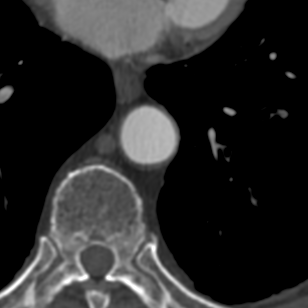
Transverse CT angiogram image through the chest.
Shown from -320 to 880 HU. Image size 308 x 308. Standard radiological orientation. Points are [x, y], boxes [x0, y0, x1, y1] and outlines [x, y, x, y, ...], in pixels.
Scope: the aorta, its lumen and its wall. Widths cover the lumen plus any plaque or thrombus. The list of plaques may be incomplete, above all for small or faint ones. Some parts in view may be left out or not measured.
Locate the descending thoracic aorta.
[122, 108, 174, 163].
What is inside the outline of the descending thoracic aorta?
Patent lumen: about 510 HU.
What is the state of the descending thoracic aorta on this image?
Single lumen, without aneurysm or stenosis.